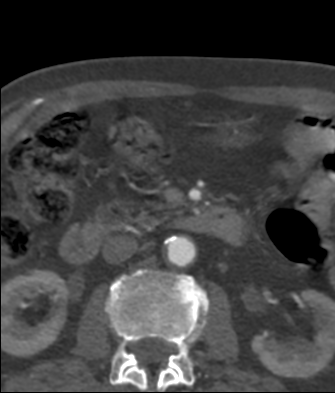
Axial CT angiography image of the abdomen.
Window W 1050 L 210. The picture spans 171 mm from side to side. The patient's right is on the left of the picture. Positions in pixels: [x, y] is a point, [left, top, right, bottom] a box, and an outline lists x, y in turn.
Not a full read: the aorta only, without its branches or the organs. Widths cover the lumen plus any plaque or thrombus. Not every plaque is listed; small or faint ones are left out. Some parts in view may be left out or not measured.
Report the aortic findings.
Abdominal aorta: outline [172, 236, 185, 237, 194, 246, 194, 260, 185, 269, 174, 269, 165, 260, 164, 241]
- finding: single lumen, without aneurysm or stenosis
- size: measuring 18 by 16 mm
- contrast-filled lumen: outline [179, 237, 185, 237, 194, 246, 192, 260, 182, 266, 170, 261, 168, 257, 168, 247]
- calcified plaque: [173, 238], on the right anterior side